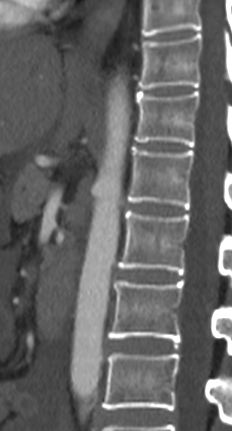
Sagittal CT angiogram reformat of the abdominal aorta.
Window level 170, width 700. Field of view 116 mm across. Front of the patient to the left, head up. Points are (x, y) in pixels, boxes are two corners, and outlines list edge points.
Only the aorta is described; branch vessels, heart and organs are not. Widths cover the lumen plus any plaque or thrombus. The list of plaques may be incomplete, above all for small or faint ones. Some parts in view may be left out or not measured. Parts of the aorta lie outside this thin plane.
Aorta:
Aorta from the diaphragm to the abdominal part outline (112, 92) (122, 92) (127, 114) (122, 162) (119, 166) (118, 234) (108, 278) (106, 311) (100, 342) (102, 358) (99, 363) (98, 381) (94, 388) (95, 396) (79, 396) (72, 379) (77, 300) (97, 201) (92, 190) (105, 164) (108, 151) (109, 100) (113, 98): unremarkable, only partly in this plane.
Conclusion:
Normal aorta here.